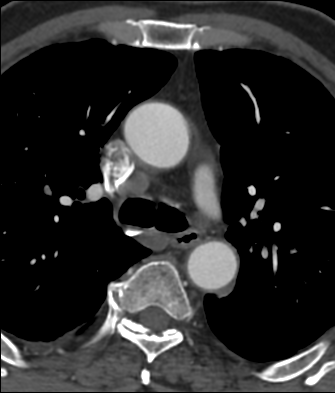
CT angiography of the chest, axial slice.
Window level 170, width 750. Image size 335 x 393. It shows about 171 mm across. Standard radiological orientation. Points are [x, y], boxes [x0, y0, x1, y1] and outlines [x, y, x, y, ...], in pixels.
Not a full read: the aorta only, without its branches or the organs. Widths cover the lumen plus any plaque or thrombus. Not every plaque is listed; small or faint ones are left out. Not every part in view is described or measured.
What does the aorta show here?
Ascending aorta [126, 102, 188, 165]: not aneurysmal, dissected or narrowed, measuring 34 by 30 mm.
Descending aorta [189, 242, 235, 287]: not aneurysmal, dissected or narrowed, measuring 25 by 24 mm.